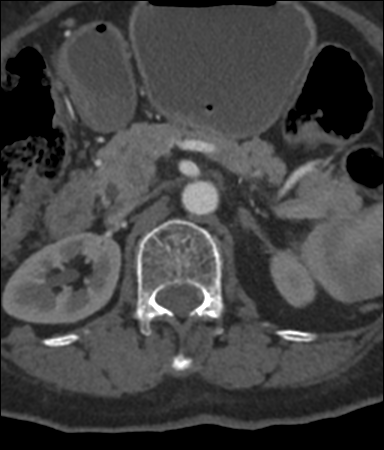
CT angiogram of the aorta, axial slice.
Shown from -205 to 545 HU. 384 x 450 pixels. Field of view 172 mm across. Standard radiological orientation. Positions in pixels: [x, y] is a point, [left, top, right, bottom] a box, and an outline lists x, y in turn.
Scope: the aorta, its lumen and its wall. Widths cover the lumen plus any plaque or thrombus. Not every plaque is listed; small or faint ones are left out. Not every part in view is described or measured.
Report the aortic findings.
Aorta: [185, 183, 215, 212]
- finding: no aneurysm, dissection or stenosis
- size: diameter about 14 mm